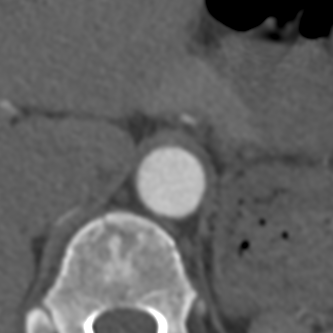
Axial CT angiogram image of the aorta.
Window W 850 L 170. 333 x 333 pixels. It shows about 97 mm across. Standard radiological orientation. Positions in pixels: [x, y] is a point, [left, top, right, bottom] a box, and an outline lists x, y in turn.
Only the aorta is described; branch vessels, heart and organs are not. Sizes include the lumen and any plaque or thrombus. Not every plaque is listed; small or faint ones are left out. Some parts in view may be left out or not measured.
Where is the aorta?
[138, 147, 204, 215].
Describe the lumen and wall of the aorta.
Contrast-filled lumen: near 370 HU.
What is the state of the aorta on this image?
Normal.
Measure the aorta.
Measuring 21 by 20 mm.